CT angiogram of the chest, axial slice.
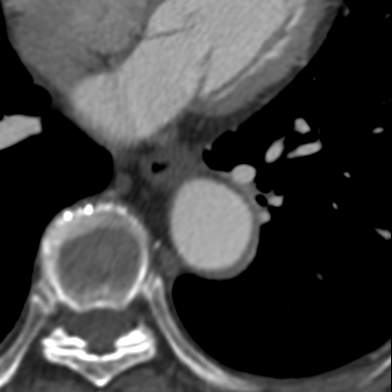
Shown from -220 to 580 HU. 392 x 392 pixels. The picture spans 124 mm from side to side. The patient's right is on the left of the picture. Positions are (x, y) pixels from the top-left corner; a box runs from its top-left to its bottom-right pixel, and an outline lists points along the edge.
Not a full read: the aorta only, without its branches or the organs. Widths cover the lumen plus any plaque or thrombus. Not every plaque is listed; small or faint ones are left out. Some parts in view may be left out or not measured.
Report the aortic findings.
Descending aorta: (173, 183)-(251, 267)
- finding: no aneurysm, dissection or stenosis
- size: short axis about 25 mm (oblique cut)